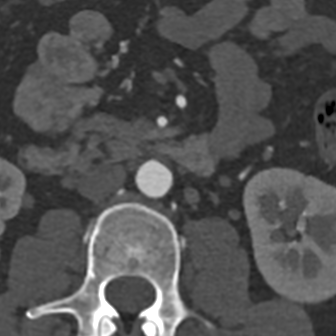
CT angiogram of the abdomen, axial slice.
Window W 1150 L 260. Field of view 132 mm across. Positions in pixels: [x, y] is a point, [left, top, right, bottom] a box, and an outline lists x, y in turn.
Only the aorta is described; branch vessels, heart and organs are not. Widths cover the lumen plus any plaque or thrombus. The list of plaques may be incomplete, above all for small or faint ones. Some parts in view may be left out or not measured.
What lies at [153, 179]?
Patent lumen of the abdominal aorta.
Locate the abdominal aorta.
[137, 162, 169, 195].
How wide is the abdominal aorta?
Measuring 14 by 13 mm.
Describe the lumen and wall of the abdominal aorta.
Patent lumen: near 510 HU.
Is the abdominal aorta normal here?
Normal.